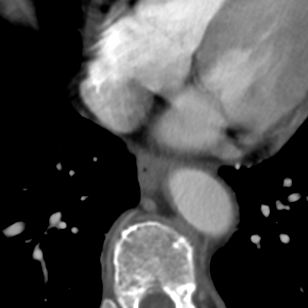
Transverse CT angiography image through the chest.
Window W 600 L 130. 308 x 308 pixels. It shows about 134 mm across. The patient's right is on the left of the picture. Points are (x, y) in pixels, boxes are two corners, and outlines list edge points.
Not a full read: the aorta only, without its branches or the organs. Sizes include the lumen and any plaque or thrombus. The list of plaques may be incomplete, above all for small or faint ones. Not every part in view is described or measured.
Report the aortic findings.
Descending aorta (169, 168)-(231, 233): no aneurysm, dissection or stenosis, short axis about 21 mm (oblique cut). Lumen: about 220 HU.